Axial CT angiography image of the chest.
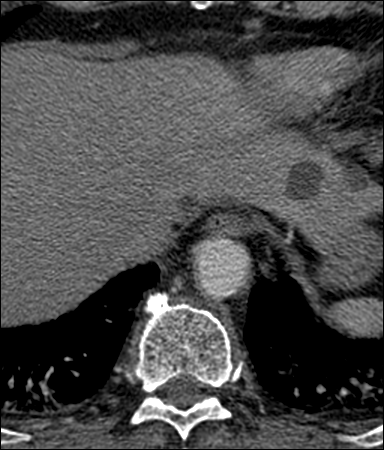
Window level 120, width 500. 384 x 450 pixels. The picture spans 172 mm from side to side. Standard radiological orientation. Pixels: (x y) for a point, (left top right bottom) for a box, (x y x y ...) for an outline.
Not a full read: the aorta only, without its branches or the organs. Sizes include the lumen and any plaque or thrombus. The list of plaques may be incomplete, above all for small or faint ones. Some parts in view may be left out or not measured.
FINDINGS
Descending thoracic aorta (195 237 248 297): no aneurysm, dissection or stenosis, 28 x 24 mm. Contrast-filled lumen: near 180 HU.
Conclusion:
No aneurysm, dissection or stenosis here.